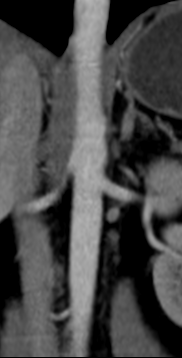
Coronal CT angiogram reformat of the abdominal aorta.
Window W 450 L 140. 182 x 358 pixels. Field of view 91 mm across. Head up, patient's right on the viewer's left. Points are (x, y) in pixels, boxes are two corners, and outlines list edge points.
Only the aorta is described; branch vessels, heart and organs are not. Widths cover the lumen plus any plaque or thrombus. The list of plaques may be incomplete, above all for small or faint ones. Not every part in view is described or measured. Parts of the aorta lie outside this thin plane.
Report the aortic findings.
Aorta from the descending thoracic part to the abdominal part outline (76, 0) (107, 0) (105, 31) (99, 52) (98, 96) (105, 119) (102, 175) (111, 185) (99, 196) (101, 211) (96, 268) (82, 346) (75, 346) (72, 327) (70, 256) (75, 179) (67, 164) (76, 132) (77, 71) (73, 51): normal, up to about 17 mm wide on this picture.